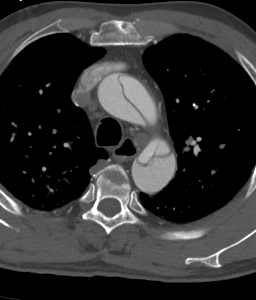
CT angiography of the chest, axial slice.
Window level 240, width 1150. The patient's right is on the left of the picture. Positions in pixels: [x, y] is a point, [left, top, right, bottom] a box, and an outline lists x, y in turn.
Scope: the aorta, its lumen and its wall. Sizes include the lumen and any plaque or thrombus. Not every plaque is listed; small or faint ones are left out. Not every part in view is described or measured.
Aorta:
Ascending aorta [98, 73, 158, 126]: dissected, with a true and a false lumen. True lumen: [139, 98], on the left side, about 450 HU. False lumen: [111, 96], on the right side, near 420 HU.
Aortic arch [131, 137, 176, 193]: dissection, with two lumens. True lumen: outline [154, 137, 165, 141, 168, 145, 169, 152, 164, 156, 152, 155, 147, 161, 137, 160, 136, 157], along the anterior wall, near 420 HU. False lumen: outline [170, 153, 173, 154, 175, 160, 175, 167, 171, 178, 164, 186, 156, 191, 146, 192, 141, 190, 134, 182, 132, 176, 132, 165, 134, 160, 144, 162, 143, 166, 145, 167, 147, 162, 153, 157, 164, 157], on the posterior side, about 380 HU.
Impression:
Dissection of the ascending aorta and aortic arch. The ascending aorta is involved: Stanford type A.